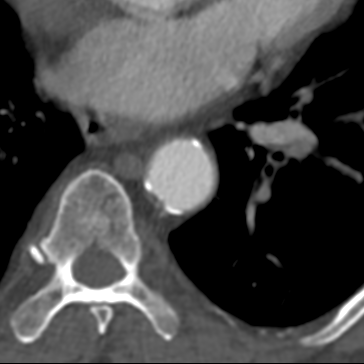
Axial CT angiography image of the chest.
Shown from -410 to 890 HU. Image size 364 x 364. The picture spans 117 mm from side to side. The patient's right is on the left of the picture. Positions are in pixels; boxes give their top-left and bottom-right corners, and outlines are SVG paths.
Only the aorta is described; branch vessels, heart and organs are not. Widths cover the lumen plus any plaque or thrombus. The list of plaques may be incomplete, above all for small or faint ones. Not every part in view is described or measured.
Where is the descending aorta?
Outline M173 139H196L213 166V188L209 196L181 213H171L156 204L143 187V175L152 155Z.
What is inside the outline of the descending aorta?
Lumen: about 530 HU. Calcified plaque: (x=148, y=186), along the right wall; (x=172, y=210), along the posterior wall; (x=195, y=143), on the left anterior side.
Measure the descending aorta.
About 23 mm across.
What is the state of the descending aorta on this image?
No aneurysm, dissection or stenosis.